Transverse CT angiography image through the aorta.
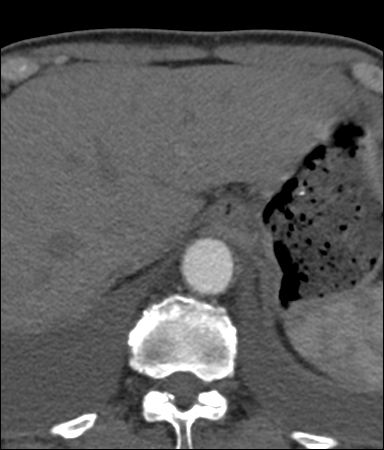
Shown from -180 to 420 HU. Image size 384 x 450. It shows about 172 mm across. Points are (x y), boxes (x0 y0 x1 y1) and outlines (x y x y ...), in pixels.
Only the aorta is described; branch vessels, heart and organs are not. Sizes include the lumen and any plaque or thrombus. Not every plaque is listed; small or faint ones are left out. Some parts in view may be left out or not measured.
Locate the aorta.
(185 240 231 291).
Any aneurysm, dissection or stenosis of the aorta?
No aneurysm, dissection or stenosis.
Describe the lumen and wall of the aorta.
Lumen: about 250 HU.
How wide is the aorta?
About 22 mm across.